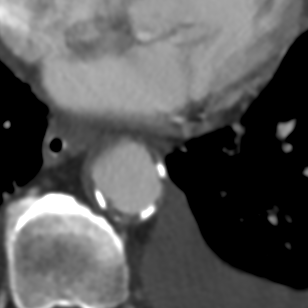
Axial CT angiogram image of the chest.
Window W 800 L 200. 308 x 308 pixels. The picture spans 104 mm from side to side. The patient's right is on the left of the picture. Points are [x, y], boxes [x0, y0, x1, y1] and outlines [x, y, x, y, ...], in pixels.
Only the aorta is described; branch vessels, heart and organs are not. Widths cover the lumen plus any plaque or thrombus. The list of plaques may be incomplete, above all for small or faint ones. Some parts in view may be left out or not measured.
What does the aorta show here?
Descending aorta: outline [109, 135, 135, 137, 166, 168, 158, 207, 137, 224, 120, 224, 102, 210, 87, 191, 89, 153, 97, 141]
- finding: single lumen, without aneurysm or stenosis
- size: about 26 mm wide, cut at a slant
- lumen: [127, 177]
- non-calcified wall material: [90, 183], on the right side; outline [109, 135, 131, 135, 134, 141, 115, 146, 90, 166, 89, 153, 93, 145], along the right anterior wall; [131, 219], on the posterior side
- wall calcification: [100, 199], on the right posterior side; [146, 213], along the left posterior wall; [161, 169], along the left wall